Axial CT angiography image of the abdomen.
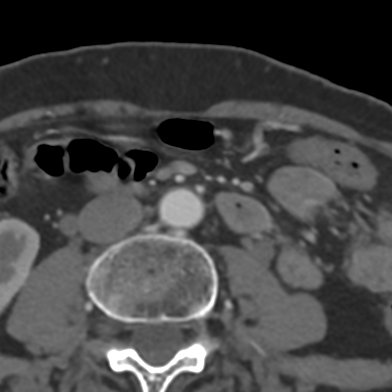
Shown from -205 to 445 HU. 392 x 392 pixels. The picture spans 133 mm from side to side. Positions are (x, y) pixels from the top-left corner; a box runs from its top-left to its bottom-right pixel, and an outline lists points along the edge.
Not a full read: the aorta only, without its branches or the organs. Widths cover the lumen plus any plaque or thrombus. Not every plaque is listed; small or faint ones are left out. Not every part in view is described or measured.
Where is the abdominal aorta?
Outline (177, 189) (189, 191) (201, 203) (201, 215) (191, 225) (171, 225) (161, 217) (161, 201).
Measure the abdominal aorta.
14 x 12 mm.
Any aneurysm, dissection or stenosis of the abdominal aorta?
Not aneurysmal, dissected or narrowed.
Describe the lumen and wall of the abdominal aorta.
Lumen: about 240 HU.